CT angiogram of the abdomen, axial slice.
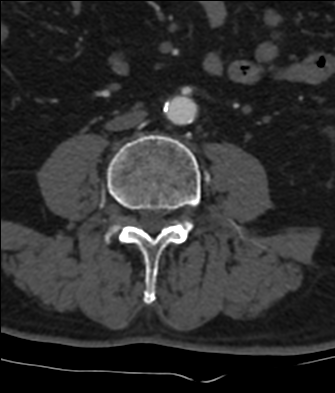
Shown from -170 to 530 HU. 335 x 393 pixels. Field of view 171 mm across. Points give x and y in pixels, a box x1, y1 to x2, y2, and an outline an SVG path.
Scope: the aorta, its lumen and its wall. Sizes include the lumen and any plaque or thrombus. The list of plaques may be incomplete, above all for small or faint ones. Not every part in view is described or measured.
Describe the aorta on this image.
Abdominal aorta x1=165 y1=97 x2=195 y2=123: no aneurysm, dissection or stenosis, measuring 17 by 14 mm. Patent lumen: (x=179, y=117). Wall calcification: (x=165, y=109), on the right side; (x=190, y=120), along the left posterior wall.